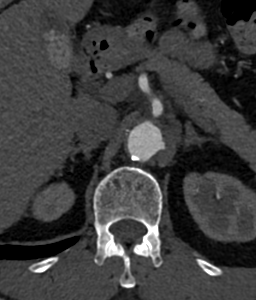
CT angiography of the aorta, axial slice.
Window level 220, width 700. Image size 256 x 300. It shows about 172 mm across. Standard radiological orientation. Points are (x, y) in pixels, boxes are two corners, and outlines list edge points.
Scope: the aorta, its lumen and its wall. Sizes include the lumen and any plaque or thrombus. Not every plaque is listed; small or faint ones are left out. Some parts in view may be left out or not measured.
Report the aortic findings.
Aorta: (126, 122)-(163, 160)
- finding: not aneurysmal, dissected or narrowed
- size: diameter about 25 mm
- wall calcification: (134, 158), on the right posterior side